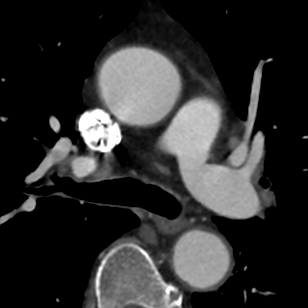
Transverse CT angiography image through the chest.
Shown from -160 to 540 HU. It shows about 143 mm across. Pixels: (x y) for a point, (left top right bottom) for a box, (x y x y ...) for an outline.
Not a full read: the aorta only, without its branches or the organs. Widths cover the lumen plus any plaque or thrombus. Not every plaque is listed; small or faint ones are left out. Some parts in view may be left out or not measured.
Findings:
Ascending aorta outline (127 48 145 48 160 54 173 66 179 79 179 89 170 108 153 122 131 124 123 121 109 109 102 96 99 76 103 65 109 57): borderline in width, below aneurysm size; no dissection or stenosis, diameter about 36 mm.
Descending aorta outline (192 231 200 231 216 237 228 255 226 269 213 284 193 285 175 270 175 246): no aneurysm, dissection or stenosis, measuring 26 by 25 mm. Lumen: near 280 HU.
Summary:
Borderline calibre of the ascending aorta.